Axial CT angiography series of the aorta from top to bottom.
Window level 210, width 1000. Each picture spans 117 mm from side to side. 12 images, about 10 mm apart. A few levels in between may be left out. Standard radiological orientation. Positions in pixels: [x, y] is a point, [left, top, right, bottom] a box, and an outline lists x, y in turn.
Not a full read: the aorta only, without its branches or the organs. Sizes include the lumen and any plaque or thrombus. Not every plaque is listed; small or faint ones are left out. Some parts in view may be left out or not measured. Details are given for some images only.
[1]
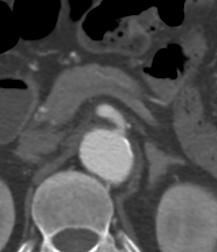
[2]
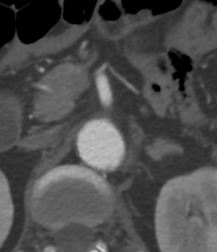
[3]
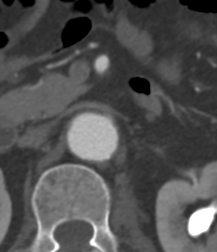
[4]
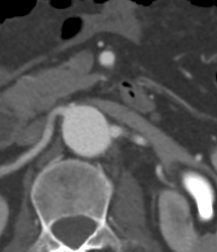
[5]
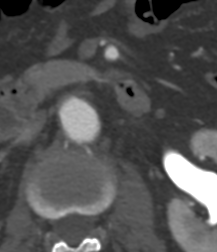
Image 1. Abdominal aorta [80, 128, 134, 182]: dilated, about 30 mm across. Calcified plaque: [125, 141], on the left side.
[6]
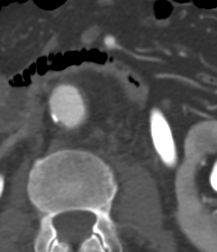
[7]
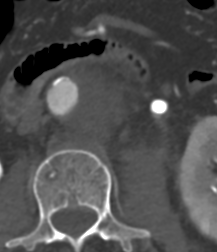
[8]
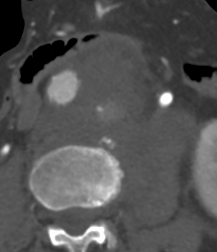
Image 7. Abdominal aorta [47, 69, 123, 137]: aneurysmal, 42 x 36 mm. Contrast-filled lumen: [64, 95], on the right side. Non-calcified plaque or thrombus: [98, 108]. Calcified plaque: [58, 80], on the right anterior side.
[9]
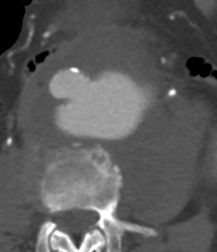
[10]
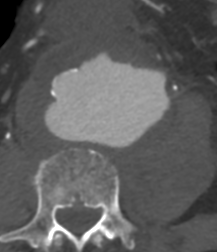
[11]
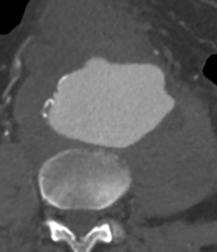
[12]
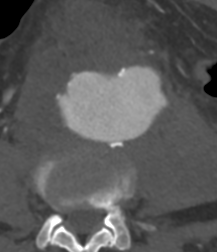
Image 10. Abdominal aorta [37, 32, 168, 151]: aneurysmal, 72 x 65 mm. Contrast-filled lumen: [112, 104]. Non-calcified plaque or thrombus: [70, 144], on the right posterior side; [85, 48], on the anterior side.
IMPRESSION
Aneurysm of the abdominal aorta, seen from images 7 to 12, widest on image 10 (short axis about 65 mm). Calcified and non-calcified wall material.